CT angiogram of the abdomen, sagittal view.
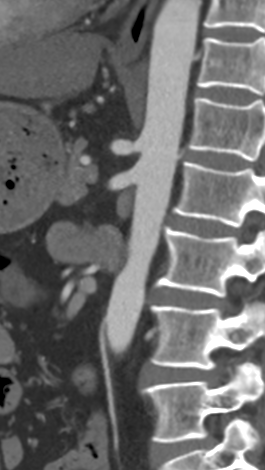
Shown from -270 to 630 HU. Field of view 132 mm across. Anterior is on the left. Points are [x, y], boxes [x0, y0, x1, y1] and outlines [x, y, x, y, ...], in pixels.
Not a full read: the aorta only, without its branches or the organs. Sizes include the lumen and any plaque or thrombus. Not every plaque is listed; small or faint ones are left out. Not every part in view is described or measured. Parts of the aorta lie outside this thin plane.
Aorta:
Aorta from the descending thoracic part to the abdominal part outline [168, 0, 199, 0, 194, 57, 188, 69, 177, 159, 157, 242, 147, 265, 143, 302, 129, 341, 123, 349, 114, 349, 105, 320, 115, 282, 130, 257, 137, 191, 135, 170, 142, 156, 139, 139, 146, 123, 154, 29]: single lumen, without aneurysm or stenosis, greatest width here about 20 mm.
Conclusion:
No aneurysm, dissection or stenosis here.